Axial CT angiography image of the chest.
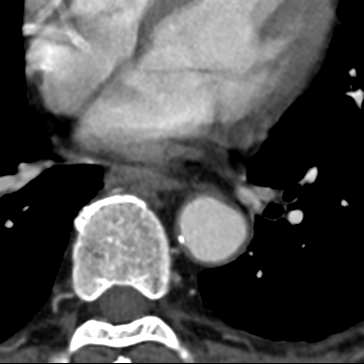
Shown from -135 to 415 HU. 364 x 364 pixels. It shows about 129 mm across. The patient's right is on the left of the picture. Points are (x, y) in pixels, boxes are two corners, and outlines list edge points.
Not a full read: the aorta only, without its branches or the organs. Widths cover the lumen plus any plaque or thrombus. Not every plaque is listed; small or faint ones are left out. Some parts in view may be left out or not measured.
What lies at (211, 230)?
Patent lumen of the descending aorta.
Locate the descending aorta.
Outline (203, 191) (219, 191) (232, 196) (249, 221) (249, 236) (243, 250) (232, 261) (218, 267) (203, 267) (190, 261) (178, 249) (173, 237) (173, 221) (178, 208) (190, 196).
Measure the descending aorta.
Measuring 28 by 27 mm.
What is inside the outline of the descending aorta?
Patent lumen: outline (200, 198) (211, 198) (231, 209) (243, 223) (240, 243) (220, 259) (197, 257) (181, 235) (180, 221) (184, 210), about 260 HU. Non-calcified plaque or thrombus: (176, 225), on the right side; (207, 263), along the posterior wall; (226, 200), on the left anterior side. Wall calcification: (181, 239), along the right posterior wall.
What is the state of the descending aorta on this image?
No aneurysm, dissection or stenosis.